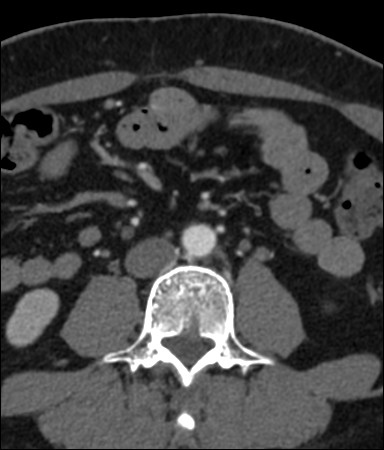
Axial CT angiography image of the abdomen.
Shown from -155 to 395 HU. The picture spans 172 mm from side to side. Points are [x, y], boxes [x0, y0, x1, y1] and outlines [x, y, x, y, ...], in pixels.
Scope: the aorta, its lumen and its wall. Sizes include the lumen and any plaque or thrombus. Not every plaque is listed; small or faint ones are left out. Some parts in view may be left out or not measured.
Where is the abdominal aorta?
Outline [198, 225, 208, 227, 215, 234, 215, 243, 205, 255, 189, 255, 183, 245, 183, 234, 190, 227].
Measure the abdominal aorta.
About 14 mm across.
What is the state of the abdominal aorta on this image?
Normal.
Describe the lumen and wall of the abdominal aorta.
Lumen: near 260 HU.